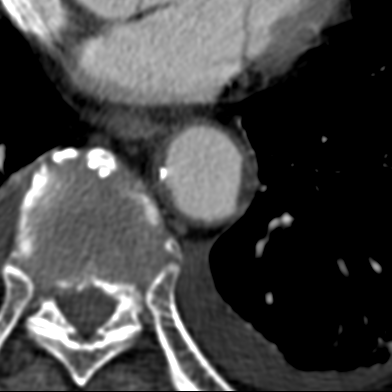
CT angiogram of the chest, axial slice.
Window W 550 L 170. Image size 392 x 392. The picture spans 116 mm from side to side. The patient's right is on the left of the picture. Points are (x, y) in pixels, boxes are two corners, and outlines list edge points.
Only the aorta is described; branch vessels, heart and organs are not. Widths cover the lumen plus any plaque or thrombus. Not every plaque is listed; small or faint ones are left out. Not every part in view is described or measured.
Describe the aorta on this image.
Descending thoracic aorta: (161, 127)-(240, 219)
- finding: not aneurysmal, dissected or narrowed
- size: short axis about 23 mm (oblique cut)
- patent lumen: about 240 HU